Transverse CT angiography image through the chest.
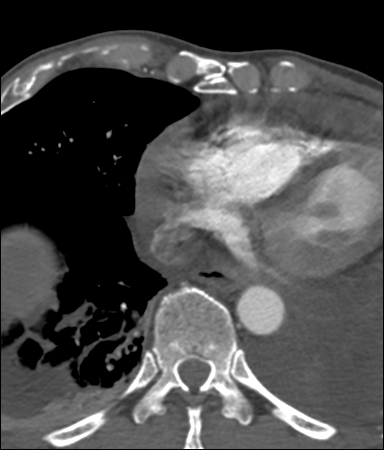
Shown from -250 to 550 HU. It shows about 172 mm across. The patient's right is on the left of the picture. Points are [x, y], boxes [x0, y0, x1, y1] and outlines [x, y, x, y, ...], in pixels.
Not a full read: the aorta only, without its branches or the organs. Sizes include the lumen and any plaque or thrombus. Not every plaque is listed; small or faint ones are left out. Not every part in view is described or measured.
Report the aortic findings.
Descending aorta: [240, 288, 281, 332]
- finding: unremarkable
- size: measuring 20 by 19 mm